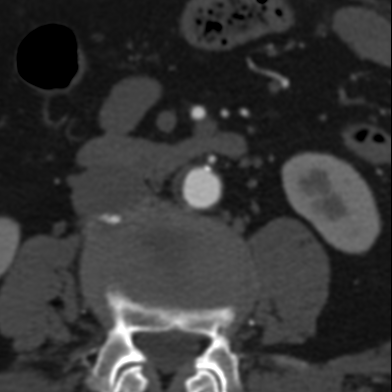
CT angiogram of the abdomen, axial slice.
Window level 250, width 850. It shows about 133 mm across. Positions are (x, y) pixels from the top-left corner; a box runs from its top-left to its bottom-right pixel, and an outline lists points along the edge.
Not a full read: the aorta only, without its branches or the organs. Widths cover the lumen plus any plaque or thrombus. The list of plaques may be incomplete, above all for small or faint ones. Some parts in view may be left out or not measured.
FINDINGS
Abdominal aorta (179, 166)-(219, 206): single lumen, without aneurysm or stenosis, about 14 mm across.
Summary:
No aneurysm, dissection or stenosis here.